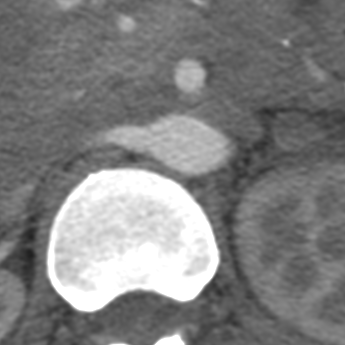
CT angiography of the abdomen, axial slice.
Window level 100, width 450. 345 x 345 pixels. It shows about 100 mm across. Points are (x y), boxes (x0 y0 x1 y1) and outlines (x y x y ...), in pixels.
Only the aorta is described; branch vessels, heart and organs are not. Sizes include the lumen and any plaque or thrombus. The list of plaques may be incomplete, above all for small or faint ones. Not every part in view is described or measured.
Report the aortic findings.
[{"segment": "abdominal aorta", "location": "(151 115 221 174)", "finding": "not aneurysmal, dissected or narrowed", "size": "short axis about 16 mm (oblique cut)"}]